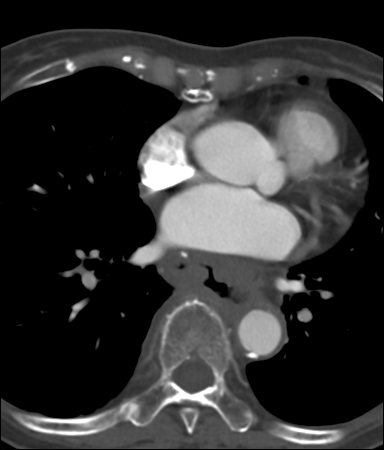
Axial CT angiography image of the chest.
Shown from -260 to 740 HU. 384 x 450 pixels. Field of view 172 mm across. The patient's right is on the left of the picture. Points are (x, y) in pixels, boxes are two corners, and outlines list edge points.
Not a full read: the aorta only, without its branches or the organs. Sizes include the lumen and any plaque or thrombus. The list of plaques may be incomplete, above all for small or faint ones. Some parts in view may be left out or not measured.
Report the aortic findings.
Descending aorta (233, 306)-(284, 357): no aneurysm, dissection or stenosis, diameter about 23 mm. Patent lumen: outline (253, 311) (270, 315) (279, 327) (278, 341) (273, 349) (266, 353) (246, 348) (240, 338) (240, 324), near 410 HU. Non-calcified plaque or thrombus: outline (246, 309) (250, 309) (250, 312) (239, 324) (239, 338) (247, 350) (243, 353) (234, 341) (233, 327) (237, 317), on the right side, near 80 HU. Calcified plaque: (252, 355), on the posterior side.